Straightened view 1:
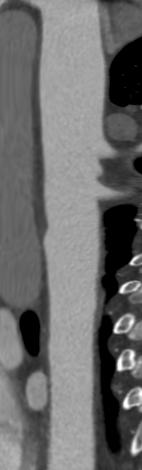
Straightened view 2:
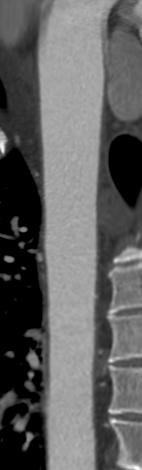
Straightened (curved planar) CT angiography reformats of the aorta in two planes at right angles.
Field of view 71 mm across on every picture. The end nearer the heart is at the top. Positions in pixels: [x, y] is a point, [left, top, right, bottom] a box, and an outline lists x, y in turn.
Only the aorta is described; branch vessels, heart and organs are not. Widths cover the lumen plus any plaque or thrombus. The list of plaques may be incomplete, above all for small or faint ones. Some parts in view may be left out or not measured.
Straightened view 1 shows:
[{"segment": "aorta from the ascending part to the descending thoracic part", "location": "[28, 0, 118, 469]", "finding": "not aneurysmal, dissected or narrowed", "size": "up to about 34 mm wide on this picture"}]
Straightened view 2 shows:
[{"segment": "aorta from the ascending part to the descending thoracic part", "location": "[38, 0, 111, 469]", "finding": "single lumen, without aneurysm or stenosis", "size": "greatest width here about 33 mm"}]
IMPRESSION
No aneurysm, dissection or stenosis here.